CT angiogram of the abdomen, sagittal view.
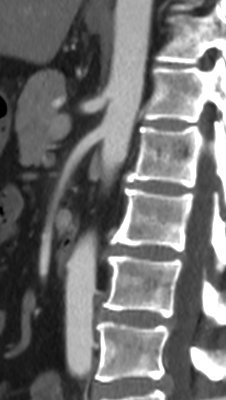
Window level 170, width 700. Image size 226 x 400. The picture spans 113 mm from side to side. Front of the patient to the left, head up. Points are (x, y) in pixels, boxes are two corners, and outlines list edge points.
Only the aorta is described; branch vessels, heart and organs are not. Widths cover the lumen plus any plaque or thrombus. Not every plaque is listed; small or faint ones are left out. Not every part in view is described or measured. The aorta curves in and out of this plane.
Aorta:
Aorta from the descending thoracic part to the abdominal part outline (119, 0) (150, 0) (150, 2) (140, 97) (131, 121) (125, 153) (121, 161) (106, 164) (103, 156) (104, 139) (99, 136) (99, 127) (108, 114) (110, 102) (104, 93) (114, 75) (115, 42) (118, 30) (116, 10): normal, greatest width here about 16 mm.
Abdominal aorta (67, 242)-(94, 373): unremarkable, up to about 12 mm wide on this picture.
Impression:
Normal aorta here.